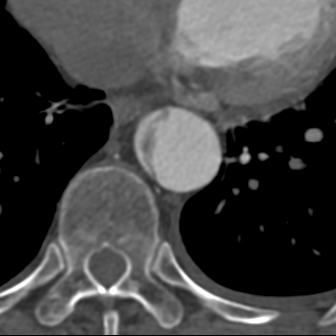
CT angiography of the chest, axial slice.
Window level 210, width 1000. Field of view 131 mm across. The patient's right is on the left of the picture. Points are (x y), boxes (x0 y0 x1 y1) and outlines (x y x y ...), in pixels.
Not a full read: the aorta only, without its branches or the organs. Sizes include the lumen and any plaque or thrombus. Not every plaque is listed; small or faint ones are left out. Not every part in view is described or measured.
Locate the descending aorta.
(135 107 220 190).
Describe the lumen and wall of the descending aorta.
True lumen: outline (157 110 161 110 165 117 155 121 158 128 141 145 143 152 150 157 148 166 152 170 148 172 135 150 135 133 140 121), on the right side. False lumen: (186 152), near 360 HU.
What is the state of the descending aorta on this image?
Dissection, with two lumens.
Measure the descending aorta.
About 30 mm wide, cut at a slant.